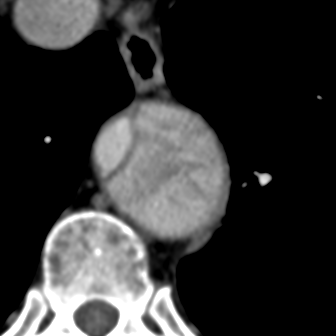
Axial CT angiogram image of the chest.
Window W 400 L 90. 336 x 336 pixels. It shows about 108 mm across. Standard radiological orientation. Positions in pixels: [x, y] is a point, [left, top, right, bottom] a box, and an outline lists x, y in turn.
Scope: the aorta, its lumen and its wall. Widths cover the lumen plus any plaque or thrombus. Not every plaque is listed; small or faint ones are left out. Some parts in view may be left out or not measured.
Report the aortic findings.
Descending aorta [95, 100, 227, 234]: dissection, with two lumens, measuring 47 by 38 mm. True lumen: [113, 144], on the right anterior side, near 170 HU. False lumen: outline [152, 104, 187, 112, 188, 122, 194, 123, 190, 132, 209, 136, 215, 146, 211, 163, 219, 162, 223, 173, 209, 216, 183, 234, 146, 228, 108, 190, 137, 145, 151, 140, 135, 126, 135, 119, 142, 106], near 140 HU. Non-calcified wall material: [131, 110], on the right anterior side; [166, 172].